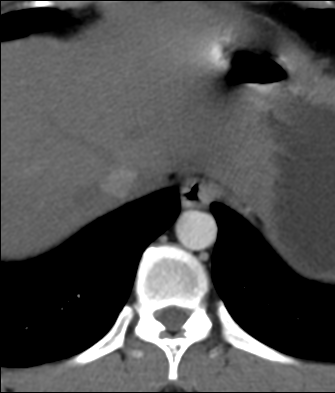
Transverse CT angiogram image through the aorta.
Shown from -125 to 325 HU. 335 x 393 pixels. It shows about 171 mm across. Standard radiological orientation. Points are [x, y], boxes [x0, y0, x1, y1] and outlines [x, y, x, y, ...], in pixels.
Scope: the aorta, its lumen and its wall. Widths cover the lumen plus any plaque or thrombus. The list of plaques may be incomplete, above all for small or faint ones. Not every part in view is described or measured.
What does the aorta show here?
Aorta [177, 211, 215, 249]: normal, 20 x 20 mm.